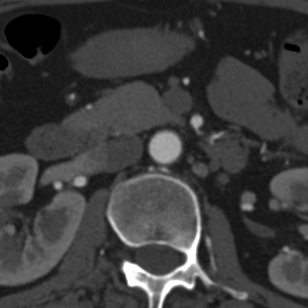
Transverse CT angiography image through the abdomen.
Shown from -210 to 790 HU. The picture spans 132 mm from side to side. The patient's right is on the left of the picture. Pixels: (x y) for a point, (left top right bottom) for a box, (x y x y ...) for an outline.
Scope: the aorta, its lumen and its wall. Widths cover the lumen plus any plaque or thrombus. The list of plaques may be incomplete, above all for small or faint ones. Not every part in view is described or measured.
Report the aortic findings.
[{"segment": "abdominal aorta", "location": "(149 132 180 162)", "finding": "not aneurysmal, dissected or narrowed", "size": "14 x 13 mm"}]